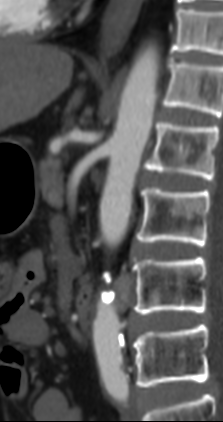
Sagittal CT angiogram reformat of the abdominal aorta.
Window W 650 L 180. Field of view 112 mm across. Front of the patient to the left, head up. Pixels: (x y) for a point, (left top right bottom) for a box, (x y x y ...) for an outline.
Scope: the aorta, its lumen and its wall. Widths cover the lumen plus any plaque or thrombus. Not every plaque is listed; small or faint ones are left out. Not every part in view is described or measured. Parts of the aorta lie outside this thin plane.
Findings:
Aorta from the diaphragm to the abdominal part outline (148 37 156 37 162 53 162 70 158 84 160 96 155 126 137 178 133 214 127 238 114 254 105 254 103 247 98 246 97 242 97 205 106 169 105 140 113 126 115 103 125 72 134 52): single lumen, without aneurysm or stenosis, greatest width here about 21 mm.
Abdominal aorta (90 284 131 396): not aneurysmal, dissected or narrowed, greatest width here about 18 mm. Wall calcification: (111 296); (122 341).
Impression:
No aneurysm, dissection or stenosis here. Atherosclerosis, with calcified plaque.